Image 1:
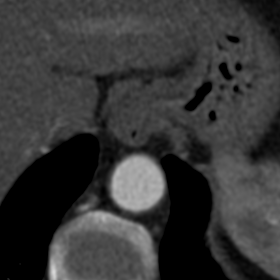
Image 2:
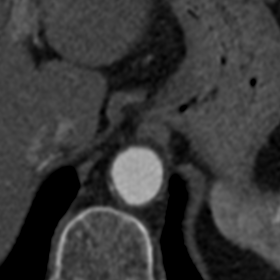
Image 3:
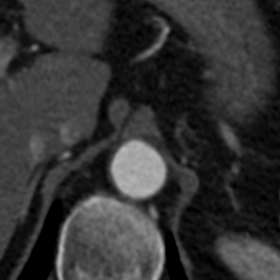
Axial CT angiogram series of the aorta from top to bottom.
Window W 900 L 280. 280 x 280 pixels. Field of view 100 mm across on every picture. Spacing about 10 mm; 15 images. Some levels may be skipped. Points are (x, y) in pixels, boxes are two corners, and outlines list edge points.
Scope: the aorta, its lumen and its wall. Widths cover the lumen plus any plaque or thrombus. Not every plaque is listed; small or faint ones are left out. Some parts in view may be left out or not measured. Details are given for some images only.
Image 2. Aorta outline (133, 144) (152, 148) (163, 159) (167, 170) (163, 190) (152, 201) (140, 205) (122, 201) (108, 186) (106, 178) (110, 159) (121, 148): no aneurysm, dissection or stenosis, 22 x 21 mm. Patent lumen: (137, 175).
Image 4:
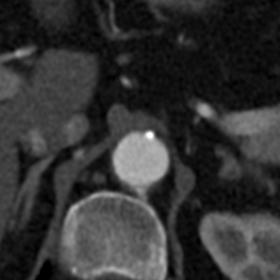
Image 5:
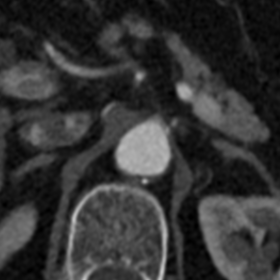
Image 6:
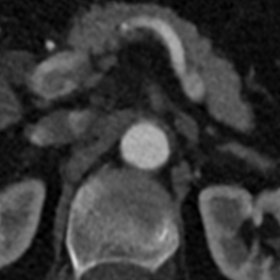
Image 5. Aorta outline (140, 123) (157, 125) (169, 146) (167, 165) (148, 182) (134, 180) (116, 160) (119, 141): not aneurysmal, dissected or narrowed, 21 x 19 mm.
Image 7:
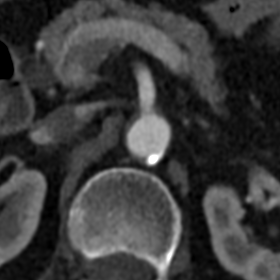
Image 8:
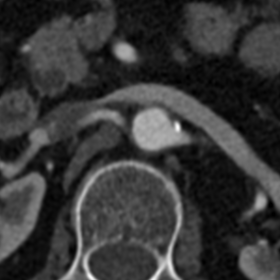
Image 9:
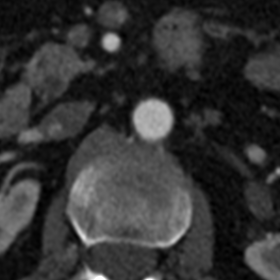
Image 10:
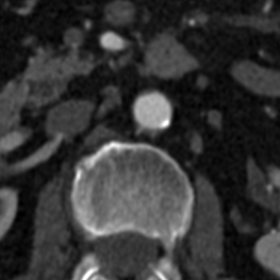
Image 9. Abdominal aorta outline (142, 101) (160, 101) (169, 108) (171, 127) (163, 137) (144, 139) (136, 131) (134, 111): single lumen, without aneurysm or stenosis, 15 x 14 mm.
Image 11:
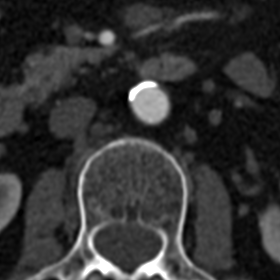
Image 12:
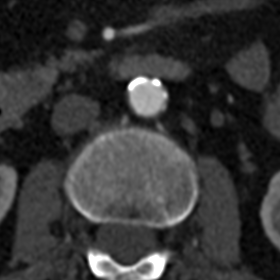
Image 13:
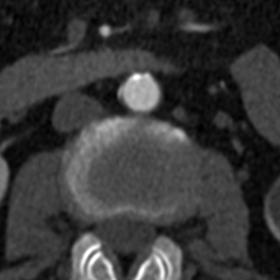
Image 12. Abdominal aorta outline (133, 74) (157, 76) (167, 91) (167, 99) (153, 115) (141, 115) (131, 105) (129, 78): no aneurysm, dissection or stenosis, 16 x 14 mm. Patent lumen: (145, 102). Calcified plaque: (132, 84), on the right anterior side; (156, 82), along the left anterior wall.
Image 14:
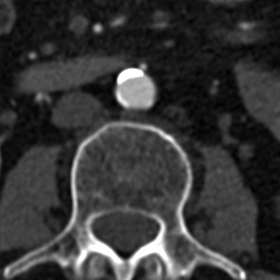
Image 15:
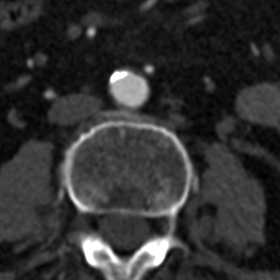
Image 15. Abdominal aorta outline (116, 69) (128, 69) (147, 83) (147, 97) (139, 105) (125, 105) (114, 98) (110, 75): single lumen, without aneurysm or stenosis, about 12 mm wide, cut at a slant. Patent lumen: (134, 92). Calcified plaque: (115, 76), along the right anterior wall.
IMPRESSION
No aneurysm, dissection or stenosis on these images. Atherosclerosis, with calcified plaque.